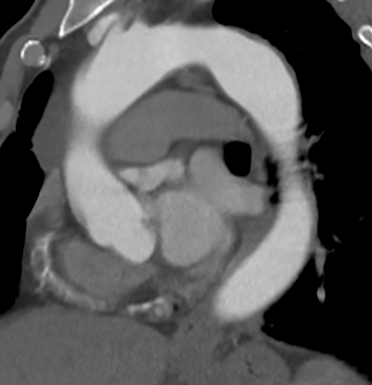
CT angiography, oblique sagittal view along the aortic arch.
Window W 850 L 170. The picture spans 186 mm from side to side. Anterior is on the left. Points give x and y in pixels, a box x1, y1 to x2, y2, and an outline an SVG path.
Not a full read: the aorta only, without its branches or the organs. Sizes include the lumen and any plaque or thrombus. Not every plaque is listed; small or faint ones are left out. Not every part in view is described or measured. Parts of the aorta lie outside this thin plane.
FINDINGS
Aorta from the ascending part to the descending thoracic part outline M176 24L226 28L278 56L296 94L292 157L281 154L207 65L189 62L166 72L95 132L98 157L143 206L146 217L86 220L69 197L66 176L70 144L84 129L73 104L75 81L87 70L109 31Z: no dissection or stenosis seen; the true width is hard to judge on this cut, greatest width here about 32 mm.
Descending thoracic aorta outline M292 177H295L300 184V189H303L311 215L308 242L300 266L289 282L264 305L243 316L233 315L227 318L218 312L216 307L218 294L235 270L266 239L278 219L285 192L289 189V179L291 183Z: single lumen, without aneurysm or stenosis, greatest width here about 23 mm.
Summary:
No dissection or stenosis here.